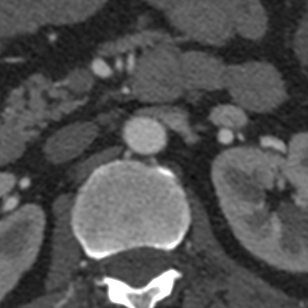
Axial CT angiogram image of the abdomen.
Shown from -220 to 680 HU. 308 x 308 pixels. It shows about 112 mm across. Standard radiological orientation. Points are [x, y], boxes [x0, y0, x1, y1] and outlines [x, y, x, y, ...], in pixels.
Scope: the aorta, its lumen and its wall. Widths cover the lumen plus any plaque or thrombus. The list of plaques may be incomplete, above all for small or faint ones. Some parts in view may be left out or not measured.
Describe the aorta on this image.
Abdominal aorta outline [133, 118, 154, 120, 163, 129, 163, 144, 155, 152, 137, 152, 129, 146, 124, 129]: unremarkable, measuring 15 by 13 mm.